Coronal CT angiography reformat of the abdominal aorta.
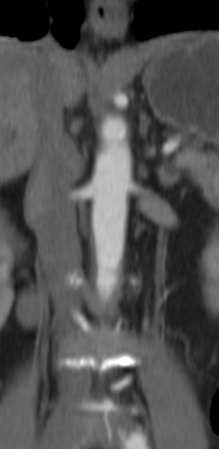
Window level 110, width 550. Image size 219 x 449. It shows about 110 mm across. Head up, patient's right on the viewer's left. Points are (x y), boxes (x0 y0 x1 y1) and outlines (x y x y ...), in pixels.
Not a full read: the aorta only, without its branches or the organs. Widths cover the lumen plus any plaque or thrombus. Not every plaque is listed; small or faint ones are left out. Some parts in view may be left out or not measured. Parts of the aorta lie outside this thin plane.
Aorta:
Abdominal aorta outline (110 116 118 116 124 124 124 142 133 185 125 197 129 201 126 247 119 274 123 280 117 286 113 303 97 303 91 266 90 221 94 199 90 198 88 187 106 144 101 134 103 123): single lumen, without aneurysm or stenosis, greatest width here about 18 mm. Non-calcified plaque or thrombus: (94 265); (99 300); outline (114 288 118 292 113 302 106 303 105 300).
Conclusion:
No aneurysm, dissection or stenosis here. Non-calcified plaque or thrombus.